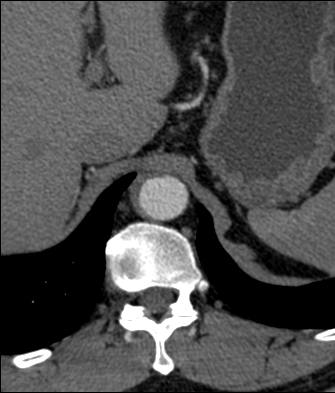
Axial CT angiogram image of the aorta.
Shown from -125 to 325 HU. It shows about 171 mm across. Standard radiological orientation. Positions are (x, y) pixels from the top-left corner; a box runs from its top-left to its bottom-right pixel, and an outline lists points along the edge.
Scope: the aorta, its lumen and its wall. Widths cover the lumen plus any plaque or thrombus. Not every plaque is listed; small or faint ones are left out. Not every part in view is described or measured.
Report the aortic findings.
Aorta: (132, 173)-(186, 218)
- finding: no aneurysm, dissection or stenosis
- size: 29 x 24 mm
- contrast-filled lumen: outline (166, 175) (176, 178) (184, 186) (186, 202) (184, 207) (172, 218) (154, 218) (147, 214) (140, 205) (140, 191) (148, 179)
- non-calcified plaque or thrombus: outline (147, 173) (155, 173) (156, 176) (147, 178) (139, 191) (139, 206) (146, 213) (144, 216) (135, 209) (132, 203) (132, 188) (135, 182), along the right wall, about 30 HU